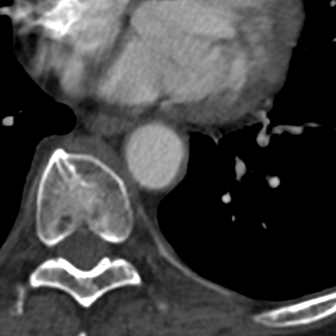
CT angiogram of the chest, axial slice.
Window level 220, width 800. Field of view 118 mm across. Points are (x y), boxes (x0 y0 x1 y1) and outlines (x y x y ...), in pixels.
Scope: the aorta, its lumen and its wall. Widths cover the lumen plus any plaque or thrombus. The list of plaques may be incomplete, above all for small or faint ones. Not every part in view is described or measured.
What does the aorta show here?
Descending aorta (121 122 187 188): no aneurysm, dissection or stenosis, 24 x 24 mm. Lumen: near 340 HU.